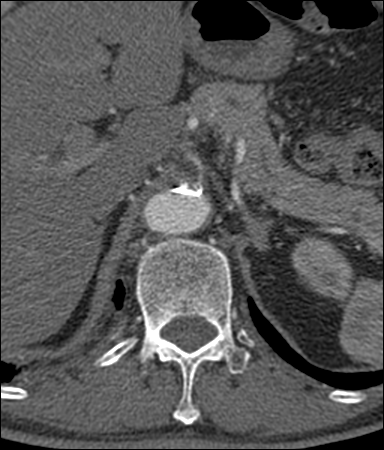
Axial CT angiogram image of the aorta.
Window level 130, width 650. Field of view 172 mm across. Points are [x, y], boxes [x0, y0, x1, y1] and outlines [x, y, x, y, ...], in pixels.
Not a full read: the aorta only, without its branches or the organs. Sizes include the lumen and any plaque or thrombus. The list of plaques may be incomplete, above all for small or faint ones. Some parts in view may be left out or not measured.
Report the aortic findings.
Aorta [146, 186, 207, 233]: no aneurysm, dissection or stenosis, about 21 mm wide, cut at a slant. Wall calcification: [180, 190], along the left anterior wall.